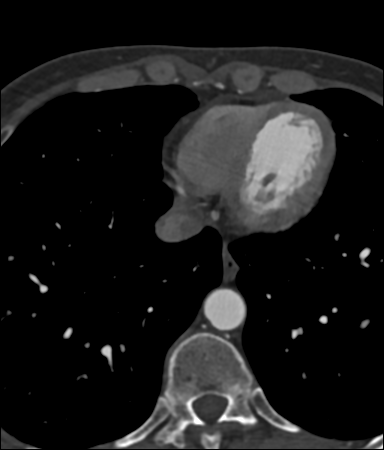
Transverse CT angiogram image through the aorta.
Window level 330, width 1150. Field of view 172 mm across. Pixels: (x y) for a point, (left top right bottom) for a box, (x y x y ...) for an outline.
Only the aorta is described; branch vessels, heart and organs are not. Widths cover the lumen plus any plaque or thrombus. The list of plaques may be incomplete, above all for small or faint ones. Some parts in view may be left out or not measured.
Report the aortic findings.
Aorta (206 291 243 327): single lumen, without aneurysm or stenosis, diameter about 17 mm. Contrast-filled lumen: near 520 HU.